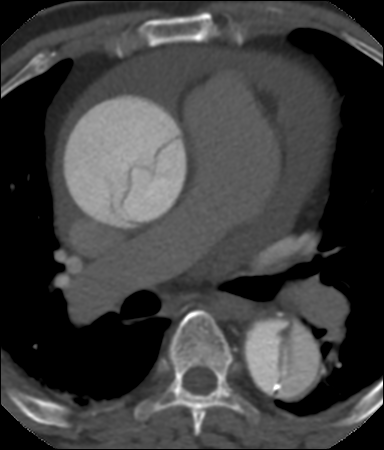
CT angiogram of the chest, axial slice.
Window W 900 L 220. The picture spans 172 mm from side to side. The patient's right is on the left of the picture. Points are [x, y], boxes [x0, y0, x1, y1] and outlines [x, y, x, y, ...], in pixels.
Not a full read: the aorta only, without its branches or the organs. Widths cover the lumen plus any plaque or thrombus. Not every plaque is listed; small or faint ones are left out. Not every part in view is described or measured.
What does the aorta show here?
Ascending aorta [65, 96, 185, 227]: dissected and aneurysmal, about 56 mm across. True lumen: outline [172, 137, 180, 138, 185, 153, 185, 174, 180, 191, 171, 206, 156, 218, 147, 221, 128, 221, 125, 211, 125, 189, 131, 172, 142, 158, 153, 150, 158, 153, 160, 147], along the left posterior wall, about 350 HU. False lumen: [108, 146], along the right anterior wall, about 330 HU.
Descending aorta [245, 314, 318, 396]: dissection, 38 x 32 mm. True lumen: [263, 350], on the right side. False lumen: outline [294, 324, 299, 324, 311, 336, 317, 348, 317, 371, 311, 383, 296, 395, 278, 396, 277, 388, 280, 386, 281, 375, 288, 381, 290, 376, 295, 374, 291, 368, 282, 366, 282, 345, 285, 344, 287, 334], along the left wall, near 270 HU. Non-calcified plaque or thrombus: outline [265, 314, 284, 314, 289, 320, 269, 318, 257, 323, 256, 320], on the anterior side; [284, 332], on the anterior side. Calcified plaque: [276, 387], on the posterior side.
The ascending aorta is involved: Stanford type A.